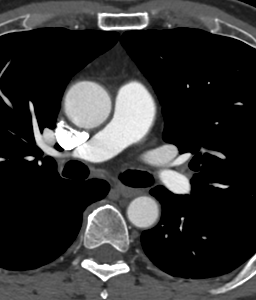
CT angiogram of the chest, axial slice.
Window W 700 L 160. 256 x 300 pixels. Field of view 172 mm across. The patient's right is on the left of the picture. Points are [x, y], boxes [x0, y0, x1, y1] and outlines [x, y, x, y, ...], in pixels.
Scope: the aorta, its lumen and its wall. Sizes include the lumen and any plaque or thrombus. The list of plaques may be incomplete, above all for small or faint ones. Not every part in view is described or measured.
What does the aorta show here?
Ascending aorta: outline [83, 82, 97, 84, 109, 96, 110, 101, 110, 111, 107, 117, 98, 125, 89, 128, 79, 127, 65, 112, 66, 94, 76, 83]
- finding: single lumen, without aneurysm or stenosis
- size: diameter about 31 mm
- contrast-filled lumen: about 350 HU
Descending thoracic aorta: outline [141, 196, 151, 198, 157, 205, 157, 217, 150, 225, 145, 227, 135, 225, 128, 217, 128, 207, 130, 203]
- finding: no aneurysm, dissection or stenosis
- size: about 21 mm across